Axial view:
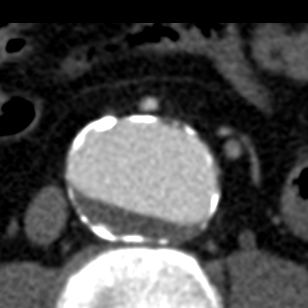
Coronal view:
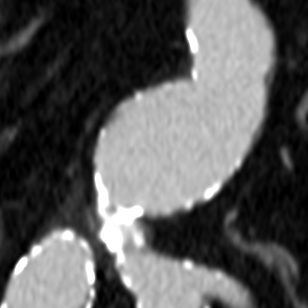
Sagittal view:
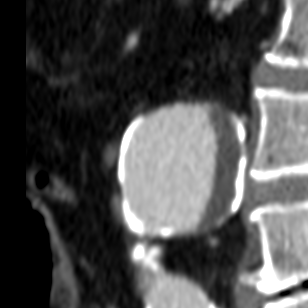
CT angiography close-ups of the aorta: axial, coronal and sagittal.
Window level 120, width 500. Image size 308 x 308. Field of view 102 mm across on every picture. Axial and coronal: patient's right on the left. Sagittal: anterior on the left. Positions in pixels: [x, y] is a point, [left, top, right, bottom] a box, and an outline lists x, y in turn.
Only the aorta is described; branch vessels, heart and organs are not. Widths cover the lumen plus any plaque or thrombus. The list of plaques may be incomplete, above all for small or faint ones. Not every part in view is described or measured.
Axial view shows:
Abdominal aorta [67, 116, 218, 242]: aneurysmal dilatation, about 42 mm wide, cut at a slant. Lumen: [149, 170], about 230 HU. Non-calcified plaque or thrombus: [127, 222], on the posterior side, near 30 HU. Wall calcification: [105, 234], on the right posterior side; [107, 123], along the right anterior wall; [136, 238], on the posterior side; [147, 118], on the anterior side; [189, 131], on the left anterior side; [214, 201], along the left wall.
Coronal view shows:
Abdominal aorta [185, 0, 278, 67]: no dissection or stenosis seen; the true width is hard to judge on this cut, only partly in this plane. Wall calcification: [193, 43].
Abdominal aorta outline [273, 61, 273, 75, 263, 81, 261, 120, 237, 169, 217, 195, 182, 215, 141, 215, 138, 220, 146, 254, 186, 264, 119, 264, 102, 240, 104, 224, 98, 218, 94, 160, 100, 126, 110, 124, 120, 100, 133, 95, 135, 87, 186, 76, 192, 65, 270, 68]: aneurysm, greatest width here about 42 mm. Lumen: [171, 143]. Wall calcification: [113, 243]; [194, 74]; [209, 193].
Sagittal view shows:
Abdominal aorta [118, 99, 248, 238]: aneurysmal, up to about 42 mm wide on this picture. Lumen: [171, 166]. Non-calcified plaque or thrombus: [224, 174]. Wall calcification: [125, 142]; [134, 224]; [239, 184].
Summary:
Aneurysm of the abdominal aorta. Calcified and non-calcified wall material.